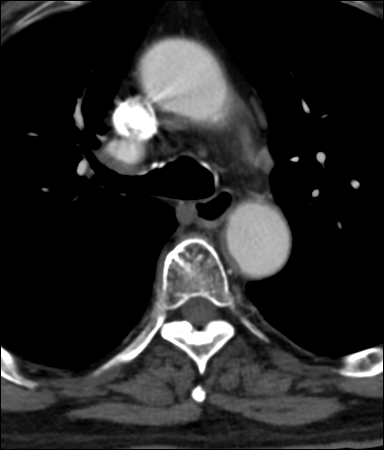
Axial CT angiography image of the chest.
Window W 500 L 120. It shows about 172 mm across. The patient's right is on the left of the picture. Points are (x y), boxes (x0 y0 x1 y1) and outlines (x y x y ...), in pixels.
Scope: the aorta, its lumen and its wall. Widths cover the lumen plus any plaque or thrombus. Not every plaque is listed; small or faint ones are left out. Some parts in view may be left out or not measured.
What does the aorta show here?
Ascending aorta: (141 39 225 120)
- finding: not aneurysmal, dissected or narrowed
- size: about 32 mm wide, cut at a slant
- contrast-filled lumen: near 230 HU
Descending thoracic aorta: (219 204 288 278)
- finding: mildly dilated
- size: diameter about 32 mm
- non-calcified wall material: outline (224 223 227 223 225 238 228 252 237 262 239 269 236 269 222 252 219 233), along the right wall